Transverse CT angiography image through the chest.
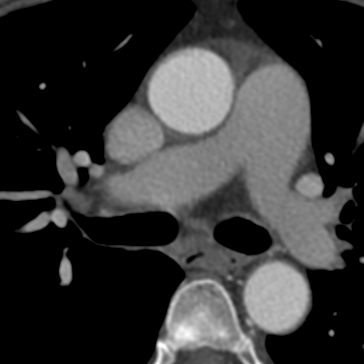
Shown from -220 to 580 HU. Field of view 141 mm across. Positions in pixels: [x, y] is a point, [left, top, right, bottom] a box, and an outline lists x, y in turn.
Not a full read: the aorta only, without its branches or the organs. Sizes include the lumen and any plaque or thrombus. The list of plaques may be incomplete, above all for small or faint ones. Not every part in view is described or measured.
Aorta:
Ascending aorta outline [187, 51, 207, 51, 215, 55, 227, 67, 230, 75, 229, 108, 222, 119, 207, 130, 178, 130, 167, 124, 154, 111, 150, 102, 150, 83, 155, 72, 171, 58]: not aneurysmal, dissected or narrowed, diameter about 32 mm.
Descending thoracic aorta outline [268, 262, 290, 265, 306, 284, 305, 312, 291, 328, 283, 332, 264, 330, 249, 316, 243, 302, 243, 292, 249, 277]: normal, 28 x 25 mm.
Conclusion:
No aneurysm, dissection or stenosis here.